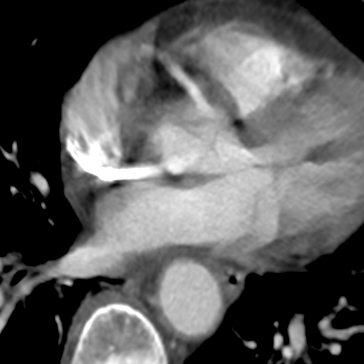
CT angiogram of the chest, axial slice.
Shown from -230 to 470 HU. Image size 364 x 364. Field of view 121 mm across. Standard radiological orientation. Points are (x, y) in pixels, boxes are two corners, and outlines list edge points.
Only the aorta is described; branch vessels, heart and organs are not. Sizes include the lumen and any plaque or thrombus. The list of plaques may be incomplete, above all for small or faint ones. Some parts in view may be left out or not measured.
FINDINGS
Descending thoracic aorta (159, 264)-(219, 338): no aneurysm, dissection or stenosis, about 20 mm wide, cut at a slant.
Summary:
No aneurysm, dissection or stenosis here.